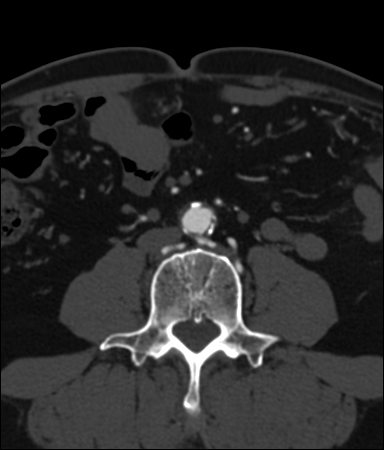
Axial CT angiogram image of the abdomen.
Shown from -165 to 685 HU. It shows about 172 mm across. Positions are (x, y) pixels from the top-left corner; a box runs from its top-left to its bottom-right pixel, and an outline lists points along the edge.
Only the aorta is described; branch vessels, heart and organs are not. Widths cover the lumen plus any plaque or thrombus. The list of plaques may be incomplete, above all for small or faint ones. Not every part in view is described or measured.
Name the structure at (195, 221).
Patent lumen of the abdominal aorta.
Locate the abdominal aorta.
Outline (194, 201) (209, 206) (216, 216) (215, 227) (204, 236) (186, 233) (180, 225) (180, 213).
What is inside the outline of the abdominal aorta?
Patent lumen: (195, 221). Calcified plaque: (194, 205), along the anterior wall.
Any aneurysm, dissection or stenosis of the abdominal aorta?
Single lumen, without aneurysm or stenosis.
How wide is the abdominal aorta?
About 16 mm across.